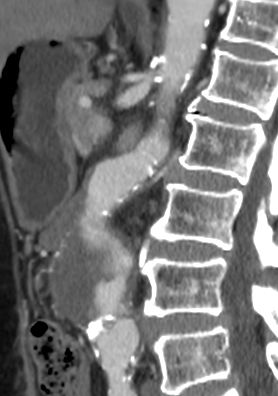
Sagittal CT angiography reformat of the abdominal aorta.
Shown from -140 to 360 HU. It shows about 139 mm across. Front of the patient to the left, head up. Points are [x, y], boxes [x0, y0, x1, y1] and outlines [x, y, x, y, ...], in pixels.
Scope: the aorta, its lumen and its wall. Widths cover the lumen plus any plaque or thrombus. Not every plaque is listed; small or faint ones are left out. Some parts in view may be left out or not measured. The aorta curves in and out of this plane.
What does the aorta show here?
[{"segment": "aorta from the descending thoracic part to the diaphragm", "location": "[147, 0, 213, 91]", "finding": "single lumen, without aneurysm or stenosis", "size": "only partly in this plane", "patent lumen": "[184, 36], about 210 HU", "non-calcified wall material": "outline [164, 12, 168, 13, 165, 48, 162, 53, 155, 56, 154, 47, 159, 41, 158, 35, 161, 28, 159, 23]; [193, 74]", "wall calcification": "[153, 64]; [186, 79]; [187, 76]; [203, 46]; [206, 23]"},
{"segment": "abdominal aorta", "location": "outline [154, 132, 160, 132, 160, 138, 167, 143, 167, 152, 157, 163, 151, 175, 147, 177, 149, 181, 142, 181, 142, 186, 137, 191, 129, 192, 132, 196, 118, 203, 119, 199, 117, 196, 115, 198, 113, 189, 107, 181, 101, 166, 102, 162, 134, 152, 138, 142]", "finding": "no aneurysm, dissection or stenosis", "size": "cut off-center by this plane", "wall calcification": "[150, 170]; [155, 162]"},
{"segment": "abdominal aorta", "location": "outline [99, 164, 118, 199, 102, 223, 136, 248, 130, 313, 144, 325, 144, 352, 127, 376, 106, 376, 85, 330, 58, 311, 47, 288, 59, 242, 85, 215, 83, 175]", "finding": "aneurysm", "size": "only partly in this plane", "patent lumen": "outline [98, 165, 116, 201, 111, 208, 106, 203, 101, 207, 103, 230, 132, 258, 120, 299, 124, 311, 116, 316, 102, 313, 95, 303, 99, 283, 115, 278, 111, 249, 107, 243, 90, 243, 81, 223, 88, 185]; outline [119, 319, 132, 320, 138, 337, 137, 346, 129, 355, 128, 362, 122, 363, 125, 367, 122, 376, 109, 376, 106, 371, 108, 367, 102, 358, 103, 354, 99, 352, 97, 340, 108, 333, 104, 327, 111, 327]", "non-calcified wall material": "[77, 275]; [116, 235]; [126, 294]", "wall calcification": "[92, 332]; [97, 353]; [105, 212]; [132, 358]"}]